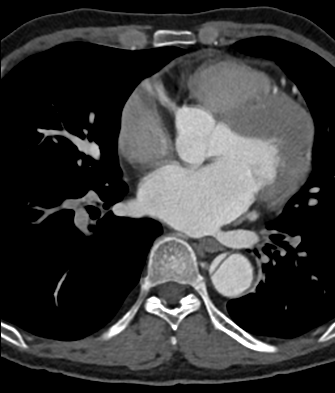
Transverse CT angiography image through the chest.
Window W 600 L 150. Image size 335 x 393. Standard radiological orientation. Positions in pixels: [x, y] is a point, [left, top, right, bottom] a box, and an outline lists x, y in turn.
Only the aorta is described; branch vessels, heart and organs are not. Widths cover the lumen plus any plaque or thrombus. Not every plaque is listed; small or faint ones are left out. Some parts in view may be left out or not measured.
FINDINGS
Descending aorta outline [226, 252, 240, 253, 252, 266, 252, 288, 245, 294, 232, 298, 223, 295, 215, 289, 208, 271, 211, 262, 219, 254]: dissection. True lumen: outline [226, 252, 218, 269, 211, 277, 208, 271, 211, 262, 219, 254], on the right anterior side, near 310 HU. False lumen: [234, 275], about 300 HU.
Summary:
Dissection of the descending aorta.